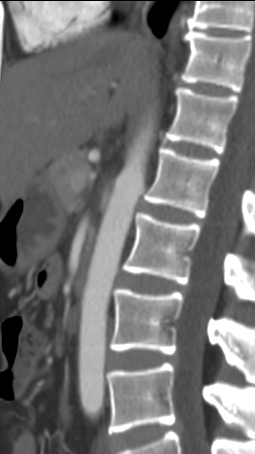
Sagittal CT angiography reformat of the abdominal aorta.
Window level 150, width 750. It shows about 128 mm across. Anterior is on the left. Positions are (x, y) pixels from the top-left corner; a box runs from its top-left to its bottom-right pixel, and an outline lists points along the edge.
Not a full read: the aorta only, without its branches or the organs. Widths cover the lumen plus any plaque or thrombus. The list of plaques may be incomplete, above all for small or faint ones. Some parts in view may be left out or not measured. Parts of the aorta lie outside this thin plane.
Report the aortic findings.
[{"segment": "abdominal aorta", "location": "outline (142, 135) (147, 135) (142, 162) (143, 191) (138, 195) (132, 208) (131, 219) (120, 248) (116, 271) (105, 306) (101, 404) (98, 409) (87, 409) (82, 403) (80, 377) (82, 301) (97, 238) (116, 180) (127, 166) (131, 152)", "finding": "unremarkable", "size": "cut off-center by this plane"}]